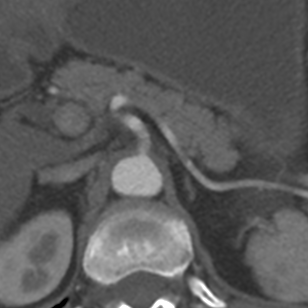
Transverse CT angiogram image through the abdomen.
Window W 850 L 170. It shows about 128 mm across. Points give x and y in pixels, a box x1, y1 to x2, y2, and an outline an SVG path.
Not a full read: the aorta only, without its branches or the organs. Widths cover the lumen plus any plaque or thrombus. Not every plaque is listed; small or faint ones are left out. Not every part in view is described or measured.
Findings:
Abdominal aorta x1=113 y1=157 x2=159 y2=193: single lumen, without aneurysm or stenosis, about 15 mm wide, cut at a slant. Contrast-filled lumen: about 310 HU.
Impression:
No aneurysm, dissection or stenosis here.